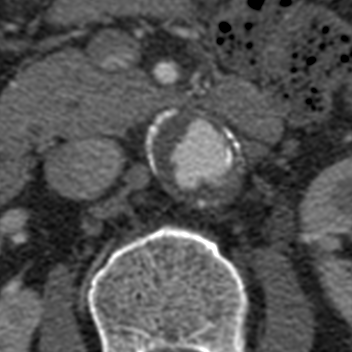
CT angiogram of the abdomen, axial slice.
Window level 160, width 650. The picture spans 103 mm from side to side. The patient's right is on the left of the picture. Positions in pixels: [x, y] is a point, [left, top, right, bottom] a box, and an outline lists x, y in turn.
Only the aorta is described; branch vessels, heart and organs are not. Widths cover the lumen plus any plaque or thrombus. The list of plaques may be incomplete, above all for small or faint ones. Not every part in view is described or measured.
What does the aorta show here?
Abdominal aorta [146, 109, 243, 207]: narrowed lumen (stenosis), short axis about 26 mm (oblique cut). Lumen: outline [197, 120, 208, 122, 223, 136, 223, 146, 230, 148, 230, 156, 225, 157, 225, 169, 216, 179, 204, 179, 197, 172, 189, 187, 180, 184, 175, 176, 178, 162, 172, 157, 178, 143, 189, 142, 186, 136, 194, 132, 192, 123], 35% of the cross-section. Non-calcified wall material: outline [185, 111, 211, 113, 220, 123, 214, 129, 197, 119, 177, 143, 170, 160, 177, 162, 179, 185, 193, 189, 199, 178, 216, 182, 231, 164, 231, 150, 240, 152, 237, 180, 215, 200, 181, 200, 159, 180, 152, 153, 155, 136, 167, 120], about 20 HU. Wall calcification: [229, 135], along the left anterior wall; [236, 144], on the left side.